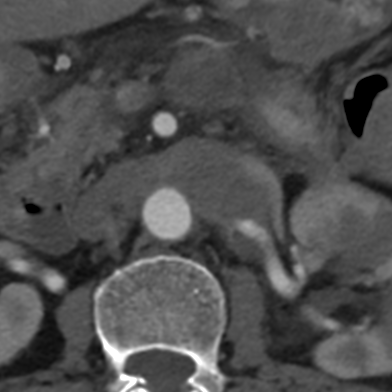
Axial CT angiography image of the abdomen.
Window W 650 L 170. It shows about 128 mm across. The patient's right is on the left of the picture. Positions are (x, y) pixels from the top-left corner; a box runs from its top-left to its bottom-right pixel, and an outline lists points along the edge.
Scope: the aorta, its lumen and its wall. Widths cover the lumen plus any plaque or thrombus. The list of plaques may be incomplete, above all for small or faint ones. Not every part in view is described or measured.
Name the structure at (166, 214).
Lumen of the abdominal aorta.
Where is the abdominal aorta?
Outline (161, 190) (174, 190) (188, 206) (188, 228) (180, 236) (163, 238) (144, 221) (144, 205).
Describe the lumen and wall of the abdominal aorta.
Lumen: about 280 HU.
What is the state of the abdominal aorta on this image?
No aneurysm, dissection or stenosis.
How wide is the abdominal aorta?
Diameter about 15 mm.